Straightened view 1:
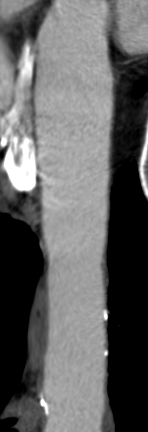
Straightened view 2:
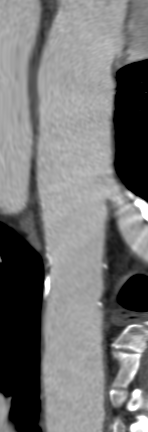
CT angiography: the aorta straightened along its center line, two perpendicular views.
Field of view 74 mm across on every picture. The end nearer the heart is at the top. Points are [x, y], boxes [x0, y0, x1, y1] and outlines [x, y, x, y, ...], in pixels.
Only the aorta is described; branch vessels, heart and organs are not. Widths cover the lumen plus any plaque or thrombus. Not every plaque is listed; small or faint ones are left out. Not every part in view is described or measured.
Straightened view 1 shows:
Aorta from the ascending part to the descending thoracic part: [35, 0, 111, 431]
- finding: borderline calibre in the ascending part; not dissected or narrowed
- size: greatest width here about 38 mm
- wall calcification: [42, 402]; [105, 316]; [105, 353]
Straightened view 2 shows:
Aorta from the ascending part to the descending thoracic part: [37, 0, 119, 431]
- finding: slightly wide in the ascending part (borderline), with no dissection or stenosis
- size: up to about 36 mm wide on this picture
- wall calcification: [47, 284]; [99, 303]
Summary:
Borderline calibre of the ascending aorta. Calcified plaque.